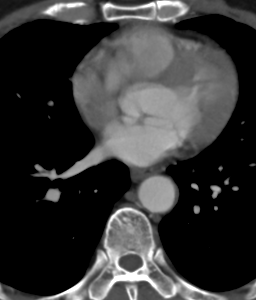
Axial CT angiogram image of the chest.
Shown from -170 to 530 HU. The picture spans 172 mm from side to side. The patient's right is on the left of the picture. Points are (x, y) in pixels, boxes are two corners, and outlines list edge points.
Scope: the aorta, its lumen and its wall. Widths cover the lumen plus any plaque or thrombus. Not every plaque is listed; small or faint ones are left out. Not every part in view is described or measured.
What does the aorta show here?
Descending thoracic aorta outline (151, 177) (165, 178) (176, 187) (178, 198) (171, 208) (162, 211) (151, 211) (142, 203) (139, 197) (140, 188) (142, 184): not aneurysmal, dissected or narrowed, 27 x 24 mm. Patent lumen: near 270 HU. Non-calcified plaque or thrombus: (176, 196), on the left side, about 50 HU.